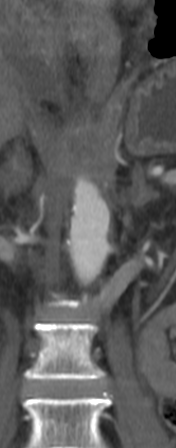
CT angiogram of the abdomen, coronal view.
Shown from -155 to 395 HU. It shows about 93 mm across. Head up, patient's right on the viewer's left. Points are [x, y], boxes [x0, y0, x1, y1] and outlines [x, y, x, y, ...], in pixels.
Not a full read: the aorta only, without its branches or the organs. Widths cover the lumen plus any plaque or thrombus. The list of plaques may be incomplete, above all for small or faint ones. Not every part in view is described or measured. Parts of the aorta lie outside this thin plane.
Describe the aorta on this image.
[{"segment": "abdominal aorta", "location": "[64, 170, 113, 277]", "finding": "no aneurysm, dissection or stenosis", "size": "greatest width here about 24 mm", "patent lumen": "outline [81, 179, 91, 184, 95, 189, 96, 196, 105, 203, 107, 212, 105, 241, 109, 247, 98, 271, 92, 277, 80, 276, 71, 247, 70, 231, 75, 216, 75, 189], about 220 HU", "non-calcified wall material": "outline [71, 170, 80, 170, 88, 177, 100, 179, 101, 184, 107, 190, 107, 196, 102, 200, 97, 196, 97, 191, 92, 184, 81, 178, 74, 189, 75, 203, 71, 207, 74, 216, 71, 227, 68, 229, 64, 217, 67, 213, 67, 185, 71, 180, 66, 178, 65, 174]; [108, 205]; outline [109, 222, 112, 224, 113, 233, 111, 246, 106, 241]"}]